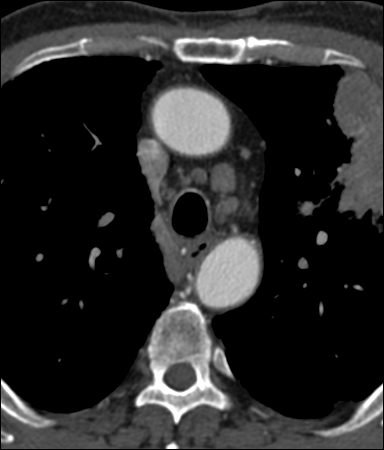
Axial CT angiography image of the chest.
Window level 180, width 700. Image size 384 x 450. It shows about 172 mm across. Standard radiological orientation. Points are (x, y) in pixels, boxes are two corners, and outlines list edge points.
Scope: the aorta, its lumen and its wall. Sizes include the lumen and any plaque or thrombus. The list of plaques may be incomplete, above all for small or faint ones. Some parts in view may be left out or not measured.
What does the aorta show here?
Ascending aorta (155, 90)-(227, 153): single lumen, without aneurysm or stenosis, about 28 mm wide, cut at a slant.
Descending aorta (198, 240)-(257, 305): not aneurysmal, dissected or narrowed, about 24 mm wide, cut at a slant. Lumen: about 330 HU.